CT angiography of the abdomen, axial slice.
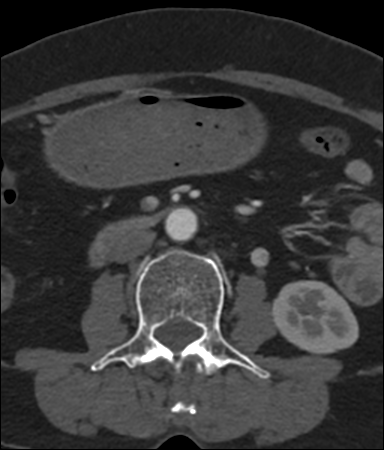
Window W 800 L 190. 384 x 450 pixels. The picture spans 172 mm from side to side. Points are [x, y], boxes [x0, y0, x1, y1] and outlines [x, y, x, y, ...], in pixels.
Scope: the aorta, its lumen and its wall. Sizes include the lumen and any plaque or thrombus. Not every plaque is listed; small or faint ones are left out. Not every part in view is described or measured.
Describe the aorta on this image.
[{"segment": "abdominal aorta", "location": "[167, 209, 195, 239]", "finding": "no aneurysm, dissection or stenosis", "size": "diameter about 14 mm", "contrast-filled lumen": "near 320 HU"}]